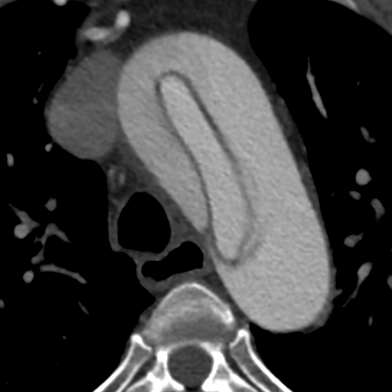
Transverse CT angiography image through the upper chest.
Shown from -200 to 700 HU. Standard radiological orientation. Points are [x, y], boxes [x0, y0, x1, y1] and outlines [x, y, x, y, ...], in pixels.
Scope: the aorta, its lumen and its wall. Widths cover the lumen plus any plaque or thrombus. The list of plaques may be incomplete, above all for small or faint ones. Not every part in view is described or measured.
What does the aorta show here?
Aortic arch outline [178, 33, 212, 37, 244, 60, 267, 96, 294, 159, 323, 233, 330, 270, 323, 310, 300, 328, 263, 328, 243, 312, 216, 272, 209, 237, 194, 227, 149, 171, 113, 110, 119, 74, 133, 53, 152, 39]: dissected, with a true and a false lumen. True lumen: [227, 203]. False lumen: [286, 285], near 370 HU.